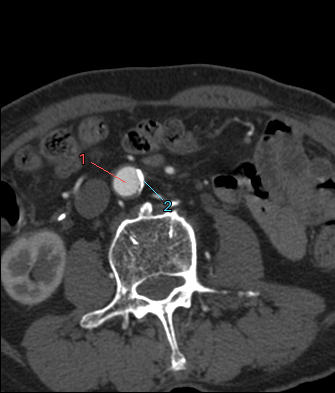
Transverse CT angiogram image through the abdomen.
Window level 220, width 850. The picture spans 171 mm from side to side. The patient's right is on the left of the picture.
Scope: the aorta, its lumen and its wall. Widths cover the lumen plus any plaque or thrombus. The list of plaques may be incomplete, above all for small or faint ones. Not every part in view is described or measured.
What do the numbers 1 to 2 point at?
1. Lumen of the abdominal aorta.
2. Wall calcification in the abdominal aorta.
No aneurysm, dissection or stenosis here. Atherosclerosis, with calcified plaque and non-calcified plaque or thrombus.